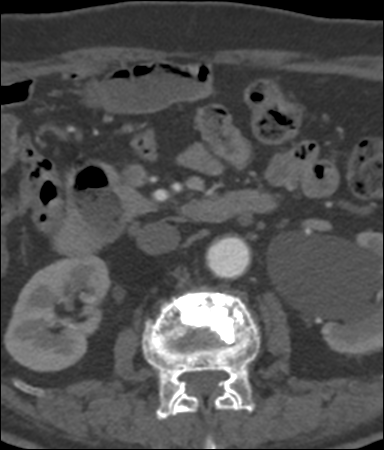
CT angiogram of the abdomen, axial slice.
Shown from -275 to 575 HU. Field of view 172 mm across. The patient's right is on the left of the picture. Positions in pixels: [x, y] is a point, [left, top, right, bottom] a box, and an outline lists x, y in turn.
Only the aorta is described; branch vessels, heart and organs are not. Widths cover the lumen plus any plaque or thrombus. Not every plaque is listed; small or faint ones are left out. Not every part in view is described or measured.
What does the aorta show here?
Abdominal aorta: [210, 239, 246, 276]
- finding: no aneurysm, dissection or stenosis
- size: diameter about 17 mm
- patent lumen: about 320 HU